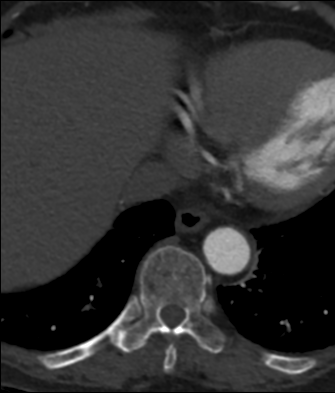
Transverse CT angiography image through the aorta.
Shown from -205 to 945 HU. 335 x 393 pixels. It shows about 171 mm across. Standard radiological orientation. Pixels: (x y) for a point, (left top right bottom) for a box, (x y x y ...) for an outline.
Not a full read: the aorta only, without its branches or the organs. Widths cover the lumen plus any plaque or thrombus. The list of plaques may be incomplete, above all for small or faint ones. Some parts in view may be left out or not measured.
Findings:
Aorta (203 227 249 274): no aneurysm, dissection or stenosis, 25 x 23 mm.
Impression:
No aneurysm, dissection or stenosis here.